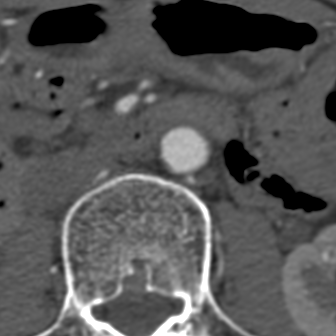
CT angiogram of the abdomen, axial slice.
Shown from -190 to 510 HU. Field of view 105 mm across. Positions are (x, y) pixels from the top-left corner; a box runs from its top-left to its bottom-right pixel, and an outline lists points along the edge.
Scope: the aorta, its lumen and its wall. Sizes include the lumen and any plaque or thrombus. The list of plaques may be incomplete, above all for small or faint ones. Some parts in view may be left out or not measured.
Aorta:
Abdominal aorta outline (176, 129) (194, 131) (205, 144) (205, 157) (187, 171) (177, 171) (163, 157) (163, 140): no aneurysm, dissection or stenosis, about 13 mm across.
IMPRESSION
No aneurysm, dissection or stenosis here.